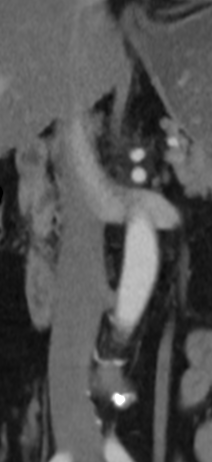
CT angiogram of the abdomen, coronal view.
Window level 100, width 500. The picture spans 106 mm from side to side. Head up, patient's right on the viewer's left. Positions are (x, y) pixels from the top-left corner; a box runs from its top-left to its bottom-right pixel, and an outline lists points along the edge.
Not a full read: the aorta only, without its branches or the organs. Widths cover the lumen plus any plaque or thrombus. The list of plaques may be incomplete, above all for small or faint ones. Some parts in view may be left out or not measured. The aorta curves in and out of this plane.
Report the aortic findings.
Abdominal aorta outline (132, 213) (144, 213) (144, 219) (148, 220) (153, 227) (157, 249) (156, 270) (148, 297) (135, 322) (130, 327) (119, 327) (116, 322) (117, 297) (124, 267) (126, 235): single lumen, without aneurysm or stenosis, greatest width here about 16 mm.